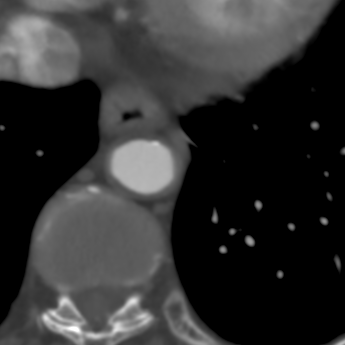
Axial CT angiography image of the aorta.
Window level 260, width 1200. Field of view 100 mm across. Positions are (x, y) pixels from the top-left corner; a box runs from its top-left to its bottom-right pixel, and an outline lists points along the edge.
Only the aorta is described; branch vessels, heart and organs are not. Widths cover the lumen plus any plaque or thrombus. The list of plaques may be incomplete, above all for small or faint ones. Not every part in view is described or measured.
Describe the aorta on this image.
[{"segment": "aorta", "location": "(111, 141)-(174, 193)", "finding": "single lumen, without aneurysm or stenosis", "size": "short axis about 15 mm (oblique cut)", "lumen": "near 490 HU"}]